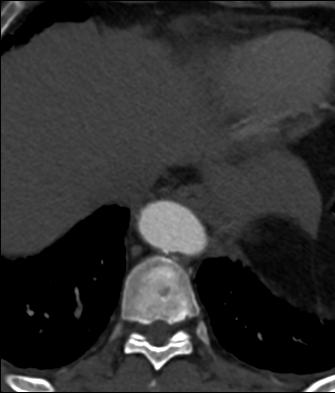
Transverse CT angiogram image through the aorta.
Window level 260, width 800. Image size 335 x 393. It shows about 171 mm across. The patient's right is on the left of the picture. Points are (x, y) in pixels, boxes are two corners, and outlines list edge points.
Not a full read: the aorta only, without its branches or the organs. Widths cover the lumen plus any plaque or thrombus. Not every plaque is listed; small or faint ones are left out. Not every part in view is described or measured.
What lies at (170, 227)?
Lumen of the aorta.
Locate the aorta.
(139, 202)-(205, 253).
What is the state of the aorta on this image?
Not aneurysmal, dissected or narrowed.
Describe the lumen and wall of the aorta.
Lumen: near 370 HU.
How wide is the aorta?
About 24 mm wide, cut at a slant.